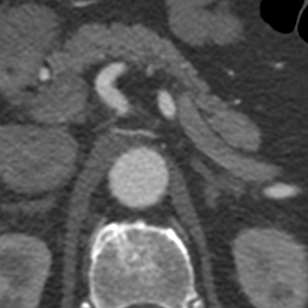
Axial CT angiogram image of the abdomen.
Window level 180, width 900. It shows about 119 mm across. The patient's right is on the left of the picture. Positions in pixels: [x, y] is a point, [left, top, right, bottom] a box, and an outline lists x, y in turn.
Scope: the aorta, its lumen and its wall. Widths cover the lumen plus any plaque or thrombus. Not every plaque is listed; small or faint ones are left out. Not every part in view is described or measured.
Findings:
Abdominal aorta [112, 149, 165, 204]: no aneurysm, dissection or stenosis, 22 x 21 mm. Lumen: about 330 HU.
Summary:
No aneurysm, dissection or stenosis here.